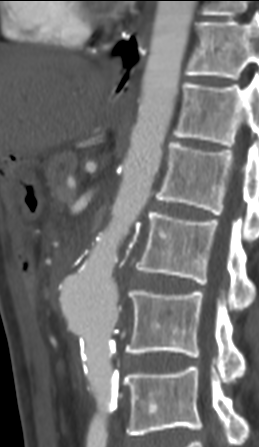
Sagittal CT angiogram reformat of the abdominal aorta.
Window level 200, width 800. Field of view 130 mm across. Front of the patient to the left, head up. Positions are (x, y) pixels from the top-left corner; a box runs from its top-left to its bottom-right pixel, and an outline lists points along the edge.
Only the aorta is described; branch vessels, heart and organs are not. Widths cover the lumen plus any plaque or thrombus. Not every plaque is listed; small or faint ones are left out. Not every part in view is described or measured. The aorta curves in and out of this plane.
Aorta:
Aorta from the descending thoracic part to the abdominal part outline (159, 1) (194, 1) (194, 19) (188, 27) (188, 53) (181, 62) (177, 94) (161, 145) (157, 183) (137, 215) (142, 224) (130, 254) (105, 229) (122, 180) (119, 165) (127, 156) (138, 118): not aneurysmal, dissected or narrowed, cut off-center by this plane. Non-calcified plaque or thrombus: (130, 235), about 70 HU. Calcified plaque: (119, 170); (138, 225).
Abdominal aorta outline (102, 230) (129, 253) (119, 279) (114, 280) (122, 285) (119, 294) (124, 312) (117, 320) (122, 329) (111, 338) (119, 357) (115, 367) (110, 362) (83, 362) (80, 338) (67, 329) (56, 301) (60, 283) (75, 273) (67, 270): aneurysmal, greatest width here about 30 mm. Patent lumen: outline (105, 236) (118, 245) (113, 255) (115, 264) (111, 265) (111, 279) (118, 293) (118, 316) (107, 340) (110, 361) (88, 362) (84, 338) (71, 331) (63, 314) (60, 290) (68, 275) (84, 271) (93, 248). Non-calcified plaque or thrombus: (114, 363); (116, 272); (121, 251). Calcified plaque: (81, 343); (98, 239); (112, 344); (116, 331).
Abdominal aorta outline (84, 362) (110, 363) (114, 370) (118, 370) (118, 394) (114, 396) (99, 394) (92, 399) (85, 386) (88, 380) (85, 378): not aneurysmal, dissected or narrowed, cut off-center by this plane. Patent lumen: outline (87, 363) (110, 363) (112, 374) (109, 394) (93, 393) (93, 387) (88, 381). Calcified plaque: (85, 369); (115, 383).
IMPRESSION
Aneurysm of the abdominal aorta. Calcified and non-calcified wall material.